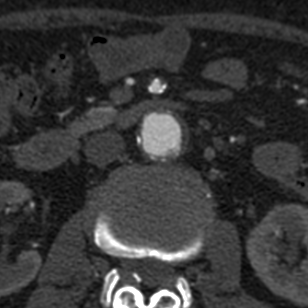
Transverse CT angiogram image through the abdomen.
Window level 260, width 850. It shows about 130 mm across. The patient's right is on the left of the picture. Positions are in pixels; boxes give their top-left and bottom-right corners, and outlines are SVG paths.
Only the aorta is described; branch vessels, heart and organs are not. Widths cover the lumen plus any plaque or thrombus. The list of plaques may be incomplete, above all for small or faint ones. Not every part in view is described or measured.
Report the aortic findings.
Abdominal aorta: x1=137 y1=113 x2=189 y2=161
- finding: thickened wall, lumen only mildly narrowed
- size: measuring 22 by 20 mm
- patent lumen: (x=159, y=132), taking 75% of the vessel's area, near 410 HU
- non-calcified wall material: (x=185, y=141), on the left side
- calcified plaque: (x=138, y=139), on the right side